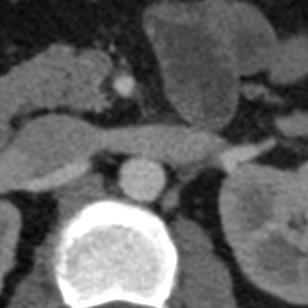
Axial CT angiography image of the abdomen.
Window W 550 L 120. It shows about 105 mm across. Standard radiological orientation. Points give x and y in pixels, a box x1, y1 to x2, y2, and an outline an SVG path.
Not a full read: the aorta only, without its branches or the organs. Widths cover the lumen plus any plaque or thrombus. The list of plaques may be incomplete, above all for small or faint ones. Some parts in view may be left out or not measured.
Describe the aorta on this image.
[{"segment": "abdominal aorta", "location": "x1=121 y1=155 x2=163 y2=201", "finding": "unremarkable", "size": "measuring 16 by 15 mm", "lumen": "near 200 HU"}]